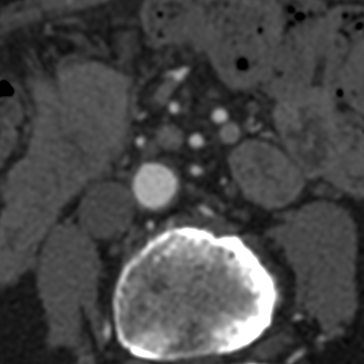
Transverse CT angiogram image through the abdomen.
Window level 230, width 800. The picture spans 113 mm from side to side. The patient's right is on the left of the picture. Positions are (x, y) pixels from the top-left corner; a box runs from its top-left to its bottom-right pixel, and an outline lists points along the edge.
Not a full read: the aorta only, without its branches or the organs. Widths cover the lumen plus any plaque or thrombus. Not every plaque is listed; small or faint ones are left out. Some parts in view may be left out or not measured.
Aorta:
Abdominal aorta (134, 164)-(176, 206): not aneurysmal, dissected or narrowed, about 14 mm across.
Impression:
No aneurysm, dissection or stenosis here.